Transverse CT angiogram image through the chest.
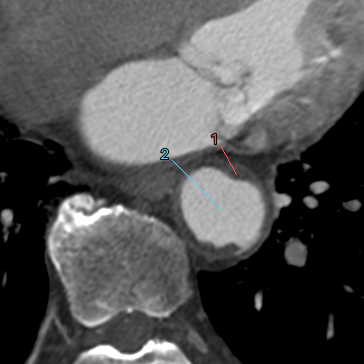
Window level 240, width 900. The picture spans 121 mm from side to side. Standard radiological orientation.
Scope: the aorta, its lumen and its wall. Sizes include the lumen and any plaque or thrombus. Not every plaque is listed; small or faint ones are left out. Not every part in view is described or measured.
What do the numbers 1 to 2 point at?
1. Non-calcified wall material in the descending aorta.
2. Lumen of the descending aorta.
No aneurysm, dissection or stenosis here. Non-calcified plaque or thrombus.